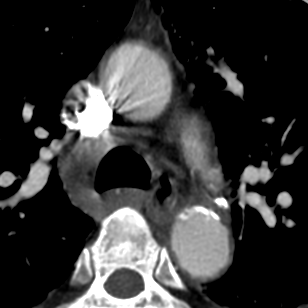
CT angiogram of the chest, axial slice.
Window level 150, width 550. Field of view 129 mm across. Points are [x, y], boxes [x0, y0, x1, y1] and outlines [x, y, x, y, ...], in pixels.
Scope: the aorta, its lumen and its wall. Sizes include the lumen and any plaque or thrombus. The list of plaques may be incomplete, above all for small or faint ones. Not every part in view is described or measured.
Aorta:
Ascending aorta [104, 44, 169, 117]: no aneurysm, dissection or stenosis, about 30 mm across.
Descending aorta [172, 206, 226, 275]: single lumen, without aneurysm or stenosis, about 23 mm wide, cut at a slant. Calcified plaque: [204, 211], on the anterior side.
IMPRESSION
No aneurysm, dissection or stenosis here. Atherosclerosis, with aortic wall calcification.